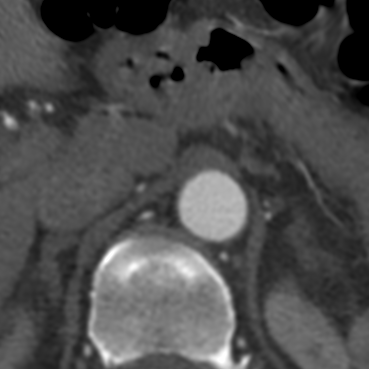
Transverse CT angiography image through the aorta.
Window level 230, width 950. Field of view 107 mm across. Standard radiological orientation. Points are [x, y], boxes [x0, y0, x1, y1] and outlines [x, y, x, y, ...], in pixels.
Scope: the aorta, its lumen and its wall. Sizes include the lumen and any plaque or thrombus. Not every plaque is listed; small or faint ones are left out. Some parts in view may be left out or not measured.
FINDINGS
Aorta [179, 171, 247, 239]: not aneurysmal, dissected or narrowed, 21 x 19 mm. Contrast-filled lumen: near 410 HU.
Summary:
No aneurysm, dissection or stenosis here.